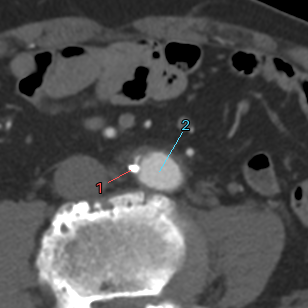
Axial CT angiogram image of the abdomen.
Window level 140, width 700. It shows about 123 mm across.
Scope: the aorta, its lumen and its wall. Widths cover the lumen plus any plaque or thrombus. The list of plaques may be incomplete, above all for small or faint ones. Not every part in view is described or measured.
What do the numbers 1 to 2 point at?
1. Calcified plaque in the abdominal aorta.
2. Patent lumen of the abdominal aorta.
No aneurysm, dissection or stenosis here. Atherosclerosis, with calcified plaque and non-calcified plaque or thrombus.